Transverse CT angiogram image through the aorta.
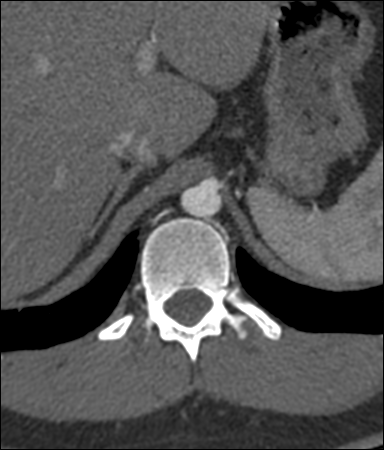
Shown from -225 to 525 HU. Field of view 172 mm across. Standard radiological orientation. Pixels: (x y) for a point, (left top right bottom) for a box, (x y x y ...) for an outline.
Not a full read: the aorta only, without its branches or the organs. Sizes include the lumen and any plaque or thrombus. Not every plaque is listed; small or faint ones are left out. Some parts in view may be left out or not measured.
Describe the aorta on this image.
Aorta: (183 180 218 215)
- finding: normal
- size: measuring 17 by 15 mm
- lumen: about 290 HU